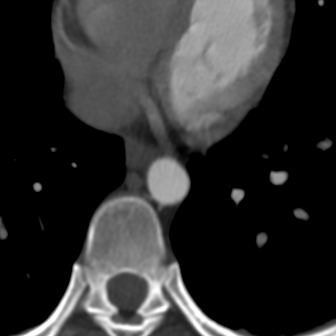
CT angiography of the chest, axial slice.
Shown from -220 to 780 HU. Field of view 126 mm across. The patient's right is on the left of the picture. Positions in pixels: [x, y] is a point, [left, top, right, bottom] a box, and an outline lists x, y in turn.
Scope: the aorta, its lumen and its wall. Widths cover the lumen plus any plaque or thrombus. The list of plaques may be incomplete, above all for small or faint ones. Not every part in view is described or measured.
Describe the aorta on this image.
Descending thoracic aorta: [150, 162, 185, 200]
- finding: unremarkable
- size: about 14 mm across